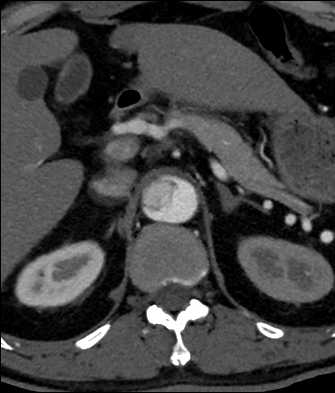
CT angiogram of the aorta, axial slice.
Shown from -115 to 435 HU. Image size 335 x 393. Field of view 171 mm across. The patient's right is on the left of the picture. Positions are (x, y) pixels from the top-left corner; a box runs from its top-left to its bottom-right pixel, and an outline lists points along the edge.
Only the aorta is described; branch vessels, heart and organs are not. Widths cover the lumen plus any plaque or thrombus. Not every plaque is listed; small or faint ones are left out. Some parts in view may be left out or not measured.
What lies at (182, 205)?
False lumen of the aorta.
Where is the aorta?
(144, 176)-(197, 222).
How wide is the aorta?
Measuring 28 by 24 mm.
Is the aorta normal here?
Dissected, with a true and a false lumen.
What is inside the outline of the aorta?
True lumen: outline (162, 181) (171, 186) (172, 197) (163, 207) (149, 205) (150, 209) (146, 213) (144, 211) (147, 206) (144, 202) (144, 193) (153, 183), on the right side. False lumen: (182, 205), along the left posterior wall, about 290 HU.